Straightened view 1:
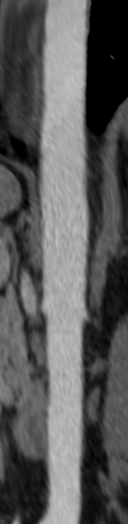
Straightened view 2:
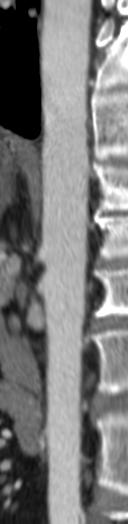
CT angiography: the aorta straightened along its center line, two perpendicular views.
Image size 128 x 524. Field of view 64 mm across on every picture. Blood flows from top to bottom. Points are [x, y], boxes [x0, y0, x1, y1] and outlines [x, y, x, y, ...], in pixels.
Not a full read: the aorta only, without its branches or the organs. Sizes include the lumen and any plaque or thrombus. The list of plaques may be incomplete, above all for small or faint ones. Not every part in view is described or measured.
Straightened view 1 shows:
Aorta from the descending thoracic part to the abdominal part: outline [44, 0, 90, 0, 83, 40, 81, 113, 86, 240, 76, 523, 41, 523, 49, 513, 51, 497, 49, 324, 42, 308]
- finding: no aneurysm, dissection or stenosis
- size: up to about 22 mm wide on this picture
- non-calcified wall material: [46, 2]; [88, 7]
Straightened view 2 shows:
Aorta from the descending thoracic part to the abdominal part: outline [42, 0, 89, 0, 84, 78, 87, 172, 84, 177, 85, 258, 77, 405, 80, 511, 77, 523, 52, 523, 49, 504, 50, 340, 46, 299, 39, 289, 47, 269, 45, 261, 39, 258, 44, 236, 46, 138, 43, 35, 39, 32]
- finding: single lumen, without aneurysm or stenosis
- size: up to about 23 mm wide on this picture
- non-calcified wall material: [41, 26]
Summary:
No aneurysm, dissection or stenosis here. Non-calcified plaque or thrombus.